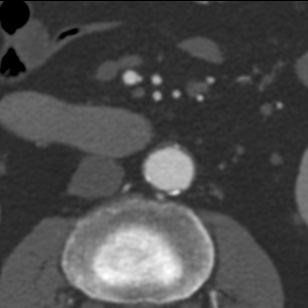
Axial CT angiography image of the abdomen.
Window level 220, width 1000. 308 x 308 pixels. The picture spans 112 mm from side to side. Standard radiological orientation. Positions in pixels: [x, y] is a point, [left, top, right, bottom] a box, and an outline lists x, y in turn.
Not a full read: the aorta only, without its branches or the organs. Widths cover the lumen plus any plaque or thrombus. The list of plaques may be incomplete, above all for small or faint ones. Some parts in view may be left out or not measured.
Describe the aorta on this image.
Abdominal aorta [144, 140, 196, 192]: no aneurysm, dissection or stenosis, measuring 20 by 19 mm. Patent lumen: outline [168, 147, 176, 147, 192, 164, 192, 177, 185, 188, 176, 185, 158, 188, 152, 183, 153, 177, 145, 167, 153, 153], about 440 HU. Non-calcified plaque or thrombus: [163, 145], on the anterior side; [187, 151], on the left anterior side.